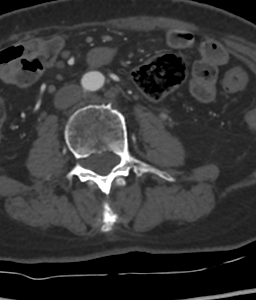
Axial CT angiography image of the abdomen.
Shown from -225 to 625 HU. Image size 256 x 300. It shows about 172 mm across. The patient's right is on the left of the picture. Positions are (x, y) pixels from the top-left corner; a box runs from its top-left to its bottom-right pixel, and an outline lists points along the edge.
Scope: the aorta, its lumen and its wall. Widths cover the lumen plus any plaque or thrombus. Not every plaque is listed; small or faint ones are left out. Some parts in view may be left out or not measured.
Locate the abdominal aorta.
Outline (91, 71) (99, 72) (104, 77) (104, 81) (102, 85) (95, 90) (85, 90) (82, 86) (81, 79) (86, 73).
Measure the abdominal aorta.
Measuring 16 by 13 mm.
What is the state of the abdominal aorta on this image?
Not aneurysmal, dissected or narrowed.
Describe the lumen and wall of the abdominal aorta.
Lumen: near 340 HU.